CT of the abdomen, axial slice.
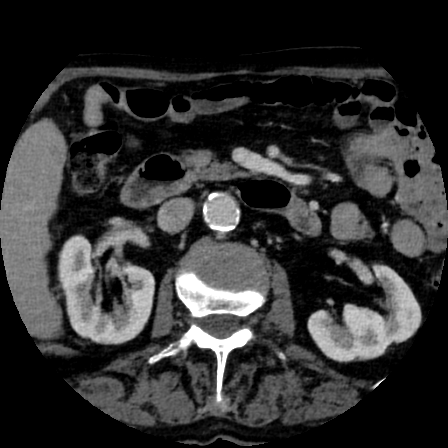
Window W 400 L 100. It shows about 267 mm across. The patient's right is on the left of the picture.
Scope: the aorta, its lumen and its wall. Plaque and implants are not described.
Aortic parts shown: abdominal aorta.
Venous phase. Attenuation in the aorta is near 160 HU.